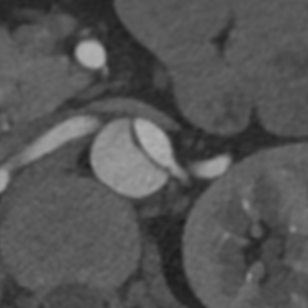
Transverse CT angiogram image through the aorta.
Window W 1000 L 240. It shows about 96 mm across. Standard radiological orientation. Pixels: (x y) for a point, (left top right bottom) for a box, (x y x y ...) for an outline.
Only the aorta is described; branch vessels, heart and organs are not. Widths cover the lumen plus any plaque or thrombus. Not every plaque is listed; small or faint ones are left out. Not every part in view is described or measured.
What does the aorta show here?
Aorta: (91 118 174 195)
- finding: dissected, with a true and a false lumen
- size: about 25 mm across
- true lumen: (157 146), on the left anterior side, about 390 HU
- false lumen: outline (115 121 129 122 131 141 142 151 142 158 166 173 166 181 158 189 146 195 124 195 97 177 91 164 93 143 100 131), on the right posterior side, near 310 HU